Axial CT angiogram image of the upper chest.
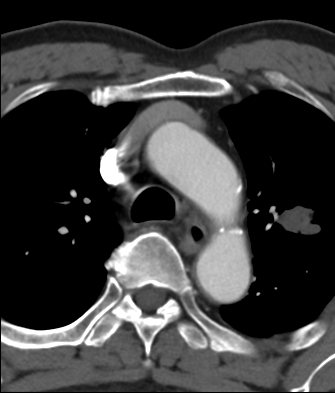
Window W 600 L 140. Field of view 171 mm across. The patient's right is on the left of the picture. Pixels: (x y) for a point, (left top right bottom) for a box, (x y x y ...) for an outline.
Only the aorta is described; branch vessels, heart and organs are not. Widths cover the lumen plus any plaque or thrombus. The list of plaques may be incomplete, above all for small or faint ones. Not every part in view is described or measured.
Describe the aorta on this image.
Aortic arch outline (183 128 196 130 217 147 230 160 240 180 235 223 244 232 249 281 244 292 227 303 208 299 198 289 193 277 194 262 216 231 214 222 169 182 147 156 151 139): not aneurysmal, dissected or narrowed, cut lengthwise, about 29 mm wide. Wall calcification: (240 232).